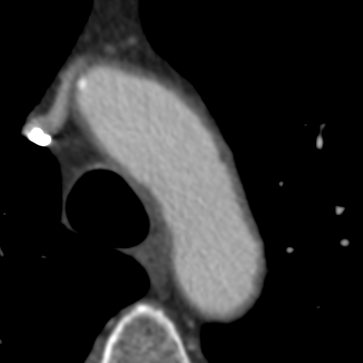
CT angiography of the upper chest, axial slice.
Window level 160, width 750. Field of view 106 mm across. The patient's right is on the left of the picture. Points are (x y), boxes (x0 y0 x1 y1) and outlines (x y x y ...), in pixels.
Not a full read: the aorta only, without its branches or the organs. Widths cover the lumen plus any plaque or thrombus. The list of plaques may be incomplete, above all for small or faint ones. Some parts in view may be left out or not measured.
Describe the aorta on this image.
Aortic arch outline (93 67 110 67 153 80 170 90 209 131 218 159 230 175 241 219 258 245 253 290 231 312 204 312 185 293 176 275 173 235 162 205 147 185 107 153 81 113 75 78): no aneurysm, dissection or stenosis, cut lengthwise, about 25 mm wide. Calcified plaque: (82 84).